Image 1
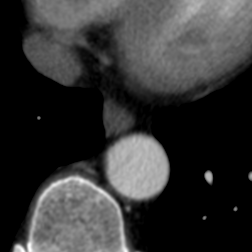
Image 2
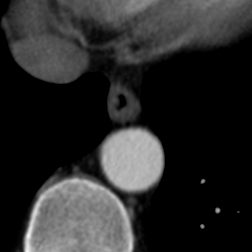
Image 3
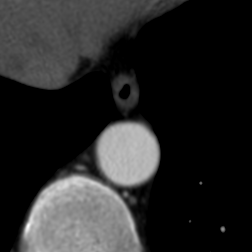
CT angiography of the aorta, axial stack going downward.
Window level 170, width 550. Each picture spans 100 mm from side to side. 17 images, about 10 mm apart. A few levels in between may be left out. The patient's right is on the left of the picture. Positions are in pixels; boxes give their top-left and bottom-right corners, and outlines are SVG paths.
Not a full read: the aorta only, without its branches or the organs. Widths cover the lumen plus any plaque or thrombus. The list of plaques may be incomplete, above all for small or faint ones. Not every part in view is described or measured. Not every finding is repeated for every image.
Image 2. Aorta x1=103 y1=129 x2=161 y2=189: no aneurysm, dissection or stenosis, diameter about 24 mm.
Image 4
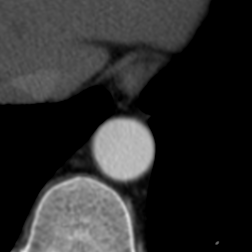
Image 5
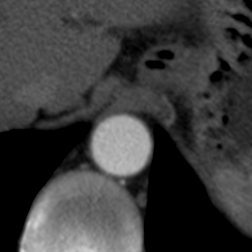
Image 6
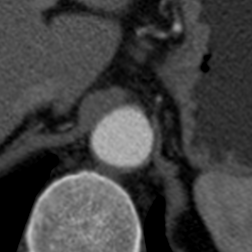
Image 5. Aorta x1=93 y1=116 x2=149 y2=174: not aneurysmal, dissected or narrowed, 24 x 23 mm.
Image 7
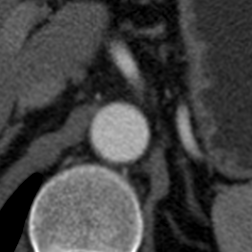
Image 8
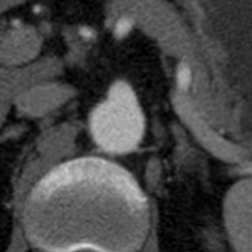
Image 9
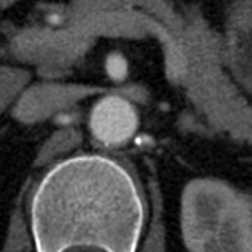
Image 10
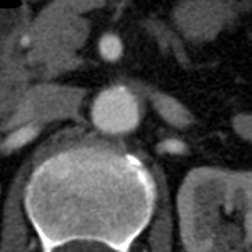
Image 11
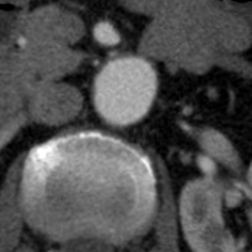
Image 7. Abdominal aorta x1=93 y1=104 x2=146 y2=160: not aneurysmal, dissected or narrowed, diameter about 22 mm.
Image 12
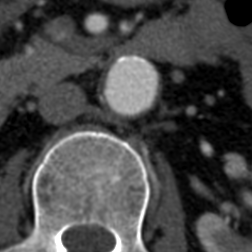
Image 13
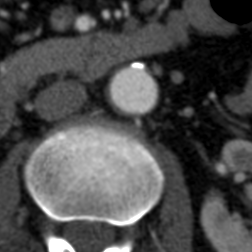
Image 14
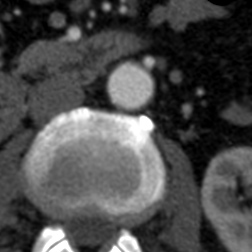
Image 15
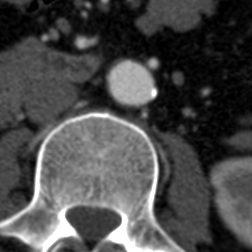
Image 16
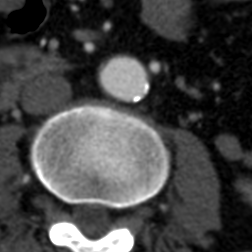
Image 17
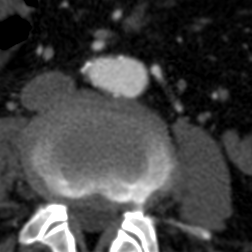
Image 15. Abdominal aorta x1=110 y1=62 x2=151 y2=103: single lumen, without aneurysm or stenosis, measuring 18 by 16 mm.
Summary:
No aneurysm, dissection or stenosis on these images. Atherosclerosis, with aortic wall calcification.